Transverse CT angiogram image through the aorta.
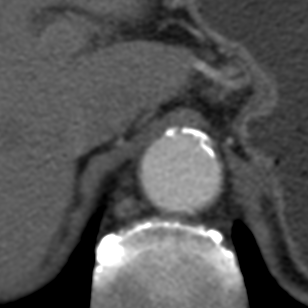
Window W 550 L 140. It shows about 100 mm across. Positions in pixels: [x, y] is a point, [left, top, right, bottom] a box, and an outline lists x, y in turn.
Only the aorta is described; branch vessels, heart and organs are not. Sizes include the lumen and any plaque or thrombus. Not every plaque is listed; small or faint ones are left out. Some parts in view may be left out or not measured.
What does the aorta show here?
Aorta [144, 126, 219, 209]: no aneurysm, dissection or stenosis, measuring 28 by 25 mm. Wall calcification: [196, 133], along the anterior wall.